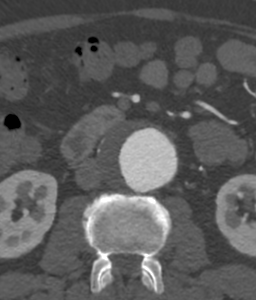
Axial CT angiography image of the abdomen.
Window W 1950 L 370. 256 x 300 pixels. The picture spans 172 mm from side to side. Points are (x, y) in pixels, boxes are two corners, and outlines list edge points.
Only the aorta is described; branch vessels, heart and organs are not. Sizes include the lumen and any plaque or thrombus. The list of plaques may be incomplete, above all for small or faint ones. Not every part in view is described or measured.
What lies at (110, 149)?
Non-calcified plaque or thrombus in the abdominal aorta.
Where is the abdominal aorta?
(98, 121)-(178, 192).
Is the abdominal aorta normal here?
Aneurysmal dilatation.
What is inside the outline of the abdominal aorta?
Patent lumen: outline (145, 128) (154, 128) (166, 136) (174, 146) (177, 163) (176, 170) (169, 181) (153, 189) (138, 192) (126, 183) (121, 173) (119, 155) (126, 139) (135, 131), on the left side, near 830 HU. Non-calcified plaque or thrombus: outline (125, 121) (136, 121) (147, 126) (131, 133) (125, 139) (119, 150) (118, 163) (120, 173) (125, 183) (130, 188) (129, 189) (123, 189) (111, 184) (103, 176) (102, 172) (104, 171) (98, 164) (98, 149) (102, 146) (100, 142) (104, 134) (111, 127), on the right side, about 50 HU.
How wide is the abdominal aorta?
About 47 mm wide, cut at a slant.